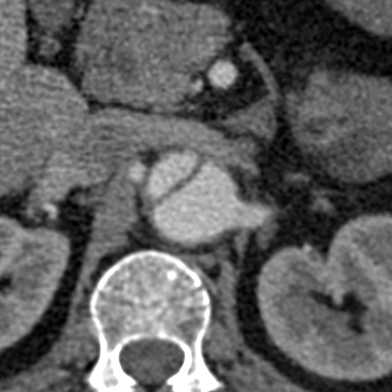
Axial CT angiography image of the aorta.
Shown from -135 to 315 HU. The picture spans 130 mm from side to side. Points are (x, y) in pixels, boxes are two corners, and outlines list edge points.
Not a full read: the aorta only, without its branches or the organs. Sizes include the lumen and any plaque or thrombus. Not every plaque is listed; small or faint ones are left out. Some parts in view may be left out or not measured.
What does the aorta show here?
Aorta (147, 151)-(238, 243): dissected, with a true and a false lumen, about 30 mm across. True lumen: outline (185, 151) (196, 155) (196, 164) (190, 174) (175, 182) (161, 198) (152, 198) (147, 193) (151, 169) (169, 153) (182, 155), on the right anterior side, near 180 HU. False lumen: outline (207, 161) (212, 161) (234, 183) (238, 212) (228, 228) (207, 241) (174, 241) (155, 224) (155, 205) (162, 203) (173, 191) (182, 189), along the left posterior wall, about 180 HU.